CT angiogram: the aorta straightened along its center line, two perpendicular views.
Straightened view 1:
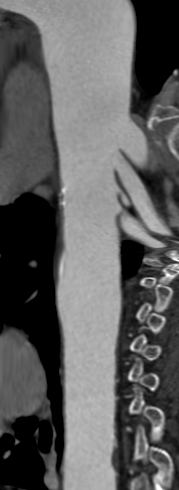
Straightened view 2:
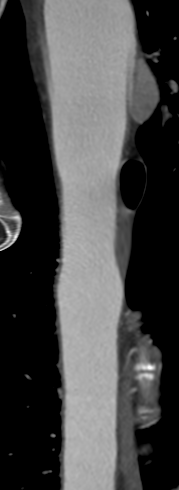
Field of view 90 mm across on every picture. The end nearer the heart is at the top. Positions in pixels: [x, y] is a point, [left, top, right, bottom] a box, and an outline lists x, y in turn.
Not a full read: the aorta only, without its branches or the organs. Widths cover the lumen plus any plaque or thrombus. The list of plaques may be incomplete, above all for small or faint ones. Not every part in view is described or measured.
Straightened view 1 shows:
Aorta from the ascending part to the descending thoracic part outline [52, 0, 126, 0, 132, 14, 132, 122, 121, 157, 127, 168, 113, 178, 120, 206, 113, 220, 120, 297, 113, 353, 119, 474, 114, 489, 64, 489, 65, 337, 57, 293, 66, 238, 58, 195, 63, 179, 42, 32, 25, 15]: wider than usual in the ascending part and in the descending part, greatest width here about 44 mm. Non-calcified wall material: [114, 462]. Calcified plaque: [61, 269].
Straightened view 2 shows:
Aorta from the ascending part to the descending thoracic part outline [46, 0, 125, 0, 131, 14, 134, 48, 131, 67, 126, 69, 125, 128, 112, 187, 115, 206, 112, 252, 122, 289, 115, 331, 113, 489, 64, 489, 67, 391, 57, 293, 63, 266, 64, 187, 54, 139]: mild dilatation in the ascending part and in the descending part, up to about 42 mm wide on this picture.
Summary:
Mild dilatation of the ascending aorta and descending thoracic aorta. Atherosclerosis, with calcified plaque and non-calcified plaque or thrombus.